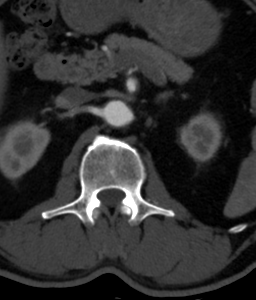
CT angiogram of the abdomen, axial slice.
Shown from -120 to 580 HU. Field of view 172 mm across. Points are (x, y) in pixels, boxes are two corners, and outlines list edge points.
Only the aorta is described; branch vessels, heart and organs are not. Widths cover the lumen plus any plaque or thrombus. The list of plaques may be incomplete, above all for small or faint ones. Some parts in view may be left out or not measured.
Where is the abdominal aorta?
(103, 102)-(131, 124).
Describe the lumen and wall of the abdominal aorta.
Patent lumen: near 350 HU.
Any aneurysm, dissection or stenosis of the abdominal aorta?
Single lumen, without aneurysm or stenosis.
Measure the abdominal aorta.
Short axis about 15 mm (oblique cut).